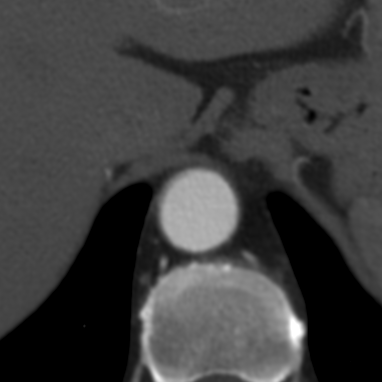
CT angiography of the aorta, axial slice.
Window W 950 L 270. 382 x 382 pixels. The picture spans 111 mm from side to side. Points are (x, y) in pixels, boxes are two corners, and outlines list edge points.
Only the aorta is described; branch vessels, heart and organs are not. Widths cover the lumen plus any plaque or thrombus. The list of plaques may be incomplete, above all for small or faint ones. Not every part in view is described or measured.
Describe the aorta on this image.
Aorta: (161, 171)-(236, 250)
- finding: single lumen, without aneurysm or stenosis
- size: 24 x 22 mm